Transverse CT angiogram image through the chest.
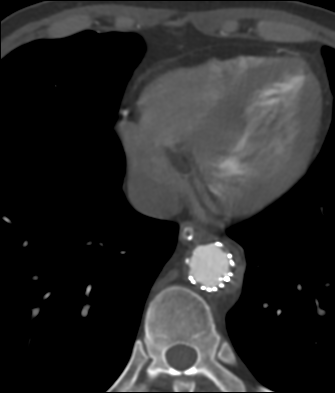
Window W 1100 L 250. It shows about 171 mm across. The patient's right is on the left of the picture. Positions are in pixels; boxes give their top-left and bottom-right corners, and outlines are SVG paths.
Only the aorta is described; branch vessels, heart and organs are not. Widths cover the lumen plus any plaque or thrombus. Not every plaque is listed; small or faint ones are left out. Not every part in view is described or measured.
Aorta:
Descending aorta x1=187 y1=244 x2=244 y2=292: dissected, with a true and a false lumen, 30 x 25 mm. True lumen: (x=207, y=261), along the right wall. False lumen: outline M223 244L233 246L240 253L244 262V273L240 282L233 289L220 292L219 289L224 286V282L232 279L233 272L230 268L234 264L233 255L221 247Z, along the left wall, about 60 HU. Bright stent struts ring the lumen.
Conclusion:
Dissection of the descending aorta.